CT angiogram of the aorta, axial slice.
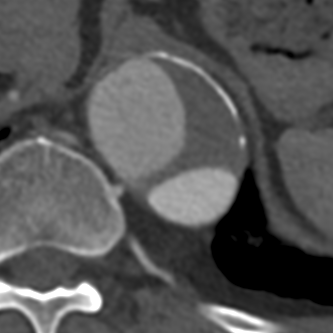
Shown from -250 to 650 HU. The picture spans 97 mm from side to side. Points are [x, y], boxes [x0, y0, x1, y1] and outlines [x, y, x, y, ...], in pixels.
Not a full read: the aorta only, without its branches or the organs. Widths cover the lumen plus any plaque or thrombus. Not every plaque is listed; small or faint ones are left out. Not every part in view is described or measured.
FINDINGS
Aorta [89, 53, 244, 224]: dissection, with two lumens, about 40 mm wide, cut at a slant. True lumen: outline [197, 168, 223, 168, 235, 175, 237, 185, 230, 203, 213, 220, 200, 224, 174, 222, 160, 215, 164, 205, 148, 199, 148, 192, 165, 179], along the posterior wall. False lumen: outline [133, 57, 161, 67, 173, 83, 184, 110, 184, 141, 177, 146, 170, 167, 161, 171, 149, 169, 131, 183, 95, 145, 89, 101, 95, 86], along the right anterior wall, near 220 HU. Non-calcified plaque or thrombus: outline [162, 62, 195, 73, 207, 85, 207, 92, 221, 101, 228, 116, 239, 119, 244, 135, 237, 136, 235, 146, 244, 162, 237, 173, 223, 167, 181, 171, 140, 197, 132, 189, 135, 182, 170, 168, 185, 143, 185, 110], on the left side.
Summary:
Dissection of the aorta.